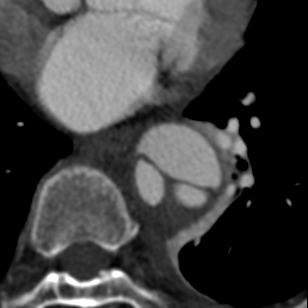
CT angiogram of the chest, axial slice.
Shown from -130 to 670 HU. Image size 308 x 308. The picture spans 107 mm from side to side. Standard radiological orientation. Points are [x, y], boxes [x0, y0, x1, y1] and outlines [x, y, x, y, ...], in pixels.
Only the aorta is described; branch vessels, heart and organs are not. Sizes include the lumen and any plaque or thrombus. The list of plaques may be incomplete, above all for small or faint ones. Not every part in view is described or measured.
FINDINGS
Descending thoracic aorta [136, 126, 220, 227]: dissection, measuring 34 by 29 mm. True lumen: [149, 183], on the right side, near 350 HU. False lumen: outline [165, 126, 185, 126, 195, 130, 214, 151, 220, 183, 216, 187, 193, 186, 204, 194, 200, 204, 184, 204, 176, 196, 176, 187, 190, 182, 169, 175, 140, 151, 142, 139], along the left anterior wall, near 340 HU. Non-calcified wall material: outline [166, 199, 173, 199, 180, 209, 187, 211, 187, 223, 182, 227, 166, 224, 169, 219, 163, 214], on the posterior side, near 40 HU.
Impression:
Dissection of the descending thoracic aorta.